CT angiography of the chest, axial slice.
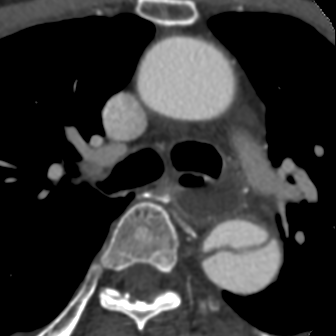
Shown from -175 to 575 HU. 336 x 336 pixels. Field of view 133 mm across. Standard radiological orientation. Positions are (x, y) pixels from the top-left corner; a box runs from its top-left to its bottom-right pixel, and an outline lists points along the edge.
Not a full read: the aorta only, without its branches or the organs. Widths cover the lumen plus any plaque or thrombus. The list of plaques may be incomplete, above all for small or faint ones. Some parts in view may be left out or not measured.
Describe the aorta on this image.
Ascending aorta: outline (171, 37) (201, 40) (220, 52) (229, 63) (232, 97) (218, 114) (205, 119) (182, 119) (162, 114) (142, 99) (138, 90) (142, 62) (159, 42)
- finding: not aneurysmal, dissected or narrowed
- size: short axis about 33 mm (oblique cut)
Descending thoracic aorta: outline (233, 220) (247, 221) (258, 226) (278, 248) (279, 263) (276, 271) (264, 286) (254, 291) (225, 288) (216, 283) (204, 269) (204, 242) (217, 226)
- finding: dissection, with two lumens
- size: 31 x 28 mm
- true lumen: (238, 234), on the anterior side, near 340 HU
- false lumen: outline (272, 240) (279, 252) (278, 267) (271, 279) (257, 290) (230, 290) (216, 283) (204, 269) (204, 261) (218, 252) (257, 250), along the posterior wall, about 340 HU
The ascending aorta is spared here and on the rest of the scan: Stanford type B.